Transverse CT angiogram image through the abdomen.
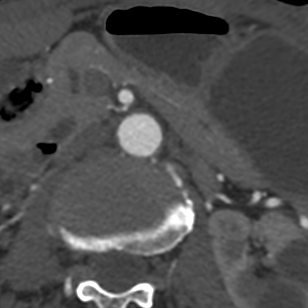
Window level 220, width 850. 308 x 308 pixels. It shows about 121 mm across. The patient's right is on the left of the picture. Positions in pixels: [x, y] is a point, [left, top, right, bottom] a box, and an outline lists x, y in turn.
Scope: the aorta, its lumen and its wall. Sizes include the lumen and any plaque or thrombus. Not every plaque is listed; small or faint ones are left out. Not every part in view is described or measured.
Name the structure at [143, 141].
Lumen of the abdominal aorta.
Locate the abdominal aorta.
[120, 115, 160, 155].
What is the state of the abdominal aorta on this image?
Not aneurysmal, dissected or narrowed.
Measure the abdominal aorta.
Diameter about 16 mm.
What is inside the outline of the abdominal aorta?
Lumen: near 410 HU.